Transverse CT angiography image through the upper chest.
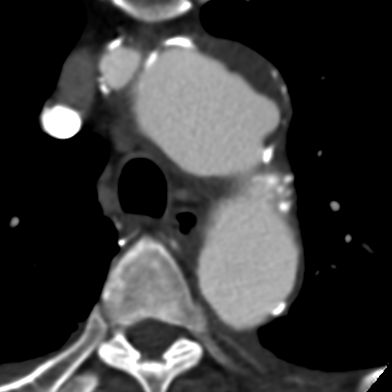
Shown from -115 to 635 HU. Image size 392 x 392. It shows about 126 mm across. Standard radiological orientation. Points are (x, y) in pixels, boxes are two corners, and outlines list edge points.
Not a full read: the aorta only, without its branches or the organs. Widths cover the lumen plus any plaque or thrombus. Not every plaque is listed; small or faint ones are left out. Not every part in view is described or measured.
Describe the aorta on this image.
Aortic arch outline (167, 36) (231, 41) (283, 83) (287, 127) (277, 162) (285, 172) (295, 274) (285, 309) (252, 326) (224, 322) (199, 287) (207, 230) (218, 207) (238, 193) (238, 180) (172, 170) (141, 141) (132, 93) (97, 79) (110, 41) (144, 51): aneurysmal, seen along its length, about 44 mm in width. Contrast-filled lumen: (207, 130), near 380 HU. Non-calcified wall material: (158, 151); (245, 65); (278, 135). Wall calcification: (116, 43); (179, 41); (267, 155); (278, 310).